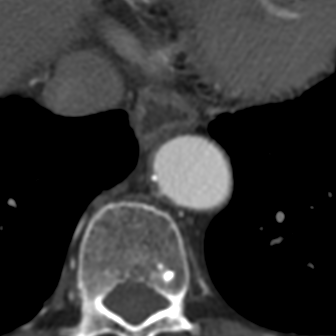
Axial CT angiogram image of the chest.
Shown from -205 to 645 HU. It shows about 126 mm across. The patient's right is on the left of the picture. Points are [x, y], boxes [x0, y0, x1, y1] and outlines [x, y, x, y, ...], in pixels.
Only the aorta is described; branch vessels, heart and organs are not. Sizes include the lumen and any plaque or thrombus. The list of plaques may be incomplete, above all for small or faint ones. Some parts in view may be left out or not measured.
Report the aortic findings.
Descending aorta outline [179, 137, 206, 141, 220, 153, 226, 164, 228, 189, 213, 206, 179, 204, 164, 193, 153, 178, 157, 153, 165, 144]: no aneurysm, dissection or stenosis, about 25 mm wide, cut at a slant. Wall calcification: [154, 177], on the right side.